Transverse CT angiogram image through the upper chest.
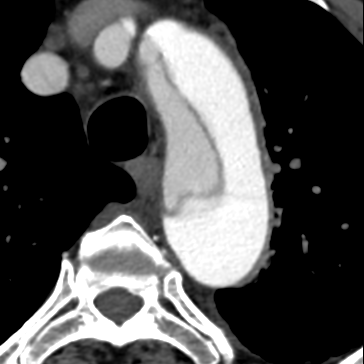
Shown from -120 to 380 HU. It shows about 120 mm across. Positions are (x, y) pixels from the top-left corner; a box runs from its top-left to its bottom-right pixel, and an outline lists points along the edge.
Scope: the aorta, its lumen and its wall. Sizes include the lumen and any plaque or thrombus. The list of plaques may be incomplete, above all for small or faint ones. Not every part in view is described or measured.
Findings:
Aortic arch (141, 19)-(268, 286): dissected, with a true and a false lumen, seen along its length, about 34 mm in width. True lumen: (192, 164). False lumen: (218, 236), about 370 HU.
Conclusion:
Dissection of the aortic arch.